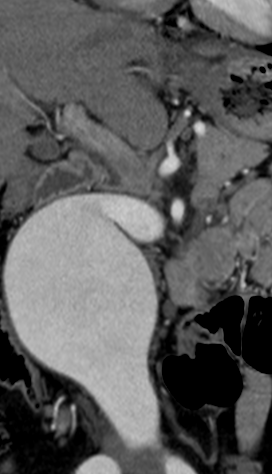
Coronal CT angiogram reformat of the abdominal aorta.
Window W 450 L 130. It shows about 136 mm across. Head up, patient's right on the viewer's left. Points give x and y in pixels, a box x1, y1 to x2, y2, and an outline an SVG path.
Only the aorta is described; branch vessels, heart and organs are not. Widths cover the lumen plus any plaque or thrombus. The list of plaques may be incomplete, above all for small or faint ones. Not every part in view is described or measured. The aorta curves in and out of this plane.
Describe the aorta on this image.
Abdominal aorta x1=121 y1=197 x2=163 y2=241: no dissection or stenosis seen; the true width is hard to judge on this cut, only partly in this plane.
Abdominal aorta x1=3 y1=194 x2=160 y2=448: aneurysm, greatest width here about 73 mm.